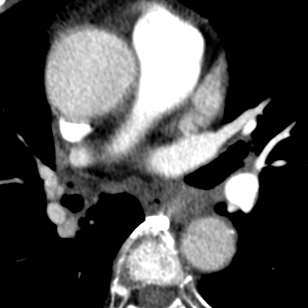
Transverse CT angiogram image through the chest.
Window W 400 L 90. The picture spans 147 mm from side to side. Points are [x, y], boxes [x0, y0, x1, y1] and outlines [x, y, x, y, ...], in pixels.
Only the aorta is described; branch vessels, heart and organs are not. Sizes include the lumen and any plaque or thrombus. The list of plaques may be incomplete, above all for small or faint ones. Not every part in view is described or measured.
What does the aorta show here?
Proximal ascending aorta: [46, 30, 139, 120]
- finding: wider than usual
- size: about 43 mm across
- patent lumen: about 210 HU
Descending aorta: [180, 211, 239, 270]
- finding: no aneurysm, dissection or stenosis
- size: measuring 29 by 29 mm
- patent lumen: outline [209, 218, 218, 219, 228, 229, 233, 250, 230, 256, 217, 267, 202, 268, 187, 258, 181, 246, 185, 235, 192, 233, 189, 230, 192, 223]
- non-calcified plaque or thrombus: outline [203, 211, 223, 213, 236, 228, 226, 226, 218, 218, 201, 218, 191, 222, 184, 238, 181, 239, 181, 229, 185, 222, 191, 216], along the anterior wall; outline [234, 232, 239, 235, 237, 248, 233, 247, 231, 237], on the left side